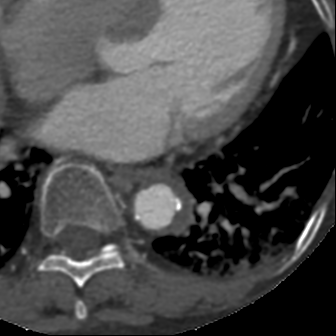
Axial CT angiogram image of the chest.
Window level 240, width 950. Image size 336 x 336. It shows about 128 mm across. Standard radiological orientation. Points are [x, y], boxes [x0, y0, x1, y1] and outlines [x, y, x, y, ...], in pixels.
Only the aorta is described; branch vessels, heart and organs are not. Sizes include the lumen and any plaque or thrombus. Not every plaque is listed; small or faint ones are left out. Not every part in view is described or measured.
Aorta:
Descending thoracic aorta outline [157, 178, 176, 181, 191, 201, 187, 221, 170, 233, 153, 231, 134, 217, 136, 196, 149, 181]: no aneurysm, dissection or stenosis, about 22 mm across. Contrast-filled lumen: [156, 205], on the right side. Non-calcified plaque or thrombus: [177, 188], on the left anterior side; [179, 220], on the left posterior side. Wall calcification: [137, 217], along the right posterior wall; [178, 206], on the left side.
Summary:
No aneurysm, dissection or stenosis here. Atherosclerosis, with calcified and non-calcified wall material.